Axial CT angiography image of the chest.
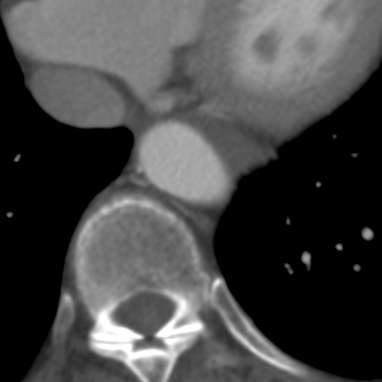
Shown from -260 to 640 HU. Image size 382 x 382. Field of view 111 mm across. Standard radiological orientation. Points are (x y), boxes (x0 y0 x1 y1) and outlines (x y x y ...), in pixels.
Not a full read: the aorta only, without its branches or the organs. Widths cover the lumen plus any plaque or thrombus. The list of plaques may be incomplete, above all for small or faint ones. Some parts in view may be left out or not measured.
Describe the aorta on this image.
Descending aorta (139 123 226 200): no aneurysm, dissection or stenosis, about 20 mm wide, cut at a slant. Patent lumen: near 330 HU.